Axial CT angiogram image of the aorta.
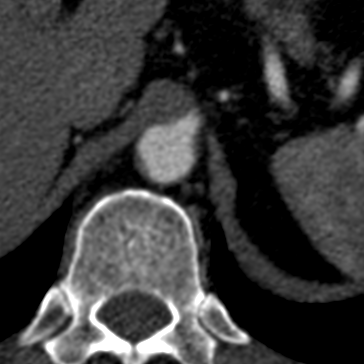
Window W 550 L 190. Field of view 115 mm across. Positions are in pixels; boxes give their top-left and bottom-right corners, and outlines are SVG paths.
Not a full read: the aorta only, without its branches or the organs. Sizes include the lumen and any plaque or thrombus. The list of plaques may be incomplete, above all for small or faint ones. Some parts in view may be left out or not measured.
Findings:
Aorta x1=134 y1=121 x2=195 y2=182: no aneurysm, dissection or stenosis, 22 x 18 mm. Contrast-filled lumen: outline M177 121H185L193 129L188 143L192 160L184 173L162 181L149 173L140 148L141 140L151 128H168Z, near 260 HU. Non-calcified wall material: (x=140, y=164), on the right posterior side.
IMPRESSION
No aneurysm, dissection or stenosis here. Atherosclerosis, with non-calcified plaque or thrombus.